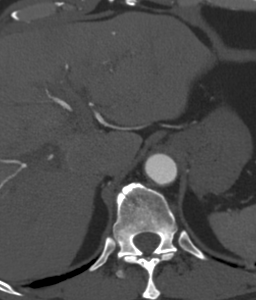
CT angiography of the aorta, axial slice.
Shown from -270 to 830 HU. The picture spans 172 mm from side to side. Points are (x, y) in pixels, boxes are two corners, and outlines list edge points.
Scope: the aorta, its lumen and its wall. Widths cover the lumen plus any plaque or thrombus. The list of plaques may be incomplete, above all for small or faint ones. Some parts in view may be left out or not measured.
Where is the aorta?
(146, 154)-(176, 184).
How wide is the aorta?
Measuring 22 by 20 mm.
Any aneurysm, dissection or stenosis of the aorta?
Not aneurysmal, dissected or narrowed.
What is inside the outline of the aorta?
Patent lumen: near 460 HU.